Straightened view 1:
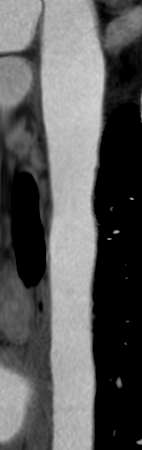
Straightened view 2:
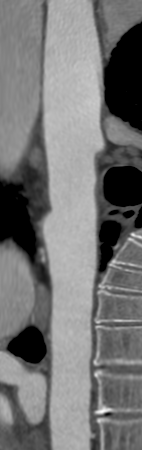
Straightened (curved planar) CT angiogram reformats of the aorta in two planes at right angles.
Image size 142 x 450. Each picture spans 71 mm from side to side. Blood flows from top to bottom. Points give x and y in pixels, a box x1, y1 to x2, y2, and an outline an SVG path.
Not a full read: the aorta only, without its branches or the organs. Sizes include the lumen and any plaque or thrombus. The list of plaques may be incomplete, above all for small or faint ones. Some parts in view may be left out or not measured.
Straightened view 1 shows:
Aorta from the ascending part to the descending thoracic part x1=40 y1=0 x2=104 y2=449: single lumen, without aneurysm or stenosis, greatest width here about 32 mm.
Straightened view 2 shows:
Aorta from the ascending part to the descending thoracic part x1=42 y1=0 x2=104 y2=449: not aneurysmal, dissected or narrowed, greatest width here about 30 mm.
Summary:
No aneurysm, dissection or stenosis here.